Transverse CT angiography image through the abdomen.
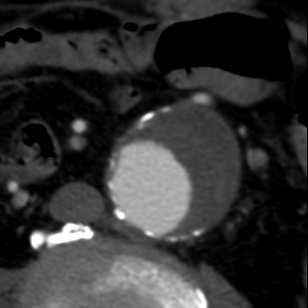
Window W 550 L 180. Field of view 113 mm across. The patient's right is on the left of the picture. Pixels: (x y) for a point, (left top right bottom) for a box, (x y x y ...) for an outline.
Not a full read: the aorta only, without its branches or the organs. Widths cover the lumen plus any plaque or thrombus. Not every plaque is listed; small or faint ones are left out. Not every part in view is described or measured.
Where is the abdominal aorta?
Outline (154 102 167 106 196 104 214 113 238 146 238 186 231 204 212 225 193 236 147 236 131 223 121 221 108 208 110 173 104 166 104 159 124 136 130 117).
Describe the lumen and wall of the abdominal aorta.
Lumen: outline (148 140 172 153 185 169 191 185 187 212 176 226 162 231 157 230 156 225 139 223 135 226 128 223 126 209 115 204 110 192 112 162 119 159 119 151 128 144), on the right posterior side. Non-calcified plaque or thrombus: (202 145), on the left anterior side, about 40 HU. Calcified plaque: (121 215), on the right posterior side.
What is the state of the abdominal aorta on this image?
Aneurysmal dilatation.
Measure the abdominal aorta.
About 50 mm across.